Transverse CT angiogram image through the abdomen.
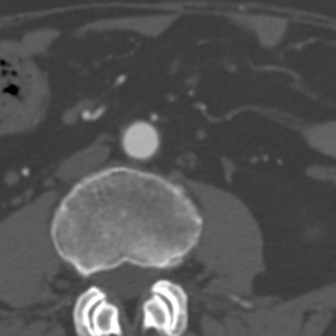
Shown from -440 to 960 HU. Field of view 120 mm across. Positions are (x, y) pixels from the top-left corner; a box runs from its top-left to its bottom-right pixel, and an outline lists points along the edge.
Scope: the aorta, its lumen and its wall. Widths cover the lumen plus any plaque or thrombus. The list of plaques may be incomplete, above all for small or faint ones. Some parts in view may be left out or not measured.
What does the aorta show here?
[{"segment": "abdominal aorta", "location": "(124, 123)-(157, 158)", "finding": "single lumen, without aneurysm or stenosis", "size": "13 x 12 mm", "lumen": "near 530 HU"}]